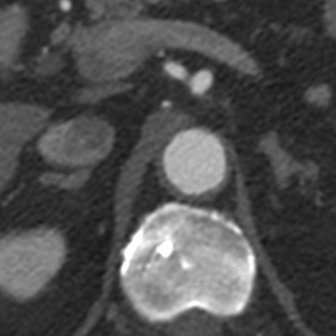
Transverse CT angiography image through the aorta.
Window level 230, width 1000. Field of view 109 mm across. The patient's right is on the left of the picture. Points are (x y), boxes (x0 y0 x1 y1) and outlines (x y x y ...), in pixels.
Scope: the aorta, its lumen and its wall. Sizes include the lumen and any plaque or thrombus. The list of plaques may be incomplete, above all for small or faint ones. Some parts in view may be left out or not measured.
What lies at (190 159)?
Contrast-filled lumen of the aorta.
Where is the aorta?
(166 132 223 191).
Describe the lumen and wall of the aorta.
Contrast-filled lumen: about 420 HU.
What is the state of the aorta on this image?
No aneurysm, dissection or stenosis.
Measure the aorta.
Diameter about 19 mm.